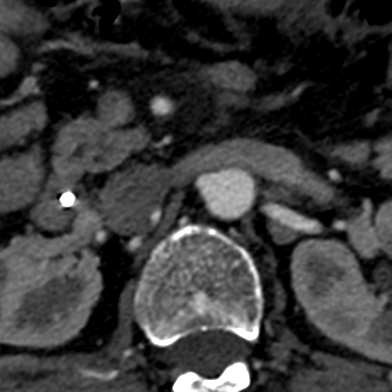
Transverse CT angiography image through the abdomen.
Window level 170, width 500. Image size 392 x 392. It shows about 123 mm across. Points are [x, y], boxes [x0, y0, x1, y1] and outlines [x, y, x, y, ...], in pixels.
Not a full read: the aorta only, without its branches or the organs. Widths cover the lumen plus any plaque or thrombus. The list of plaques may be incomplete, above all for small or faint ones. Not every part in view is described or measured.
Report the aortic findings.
Abdominal aorta: outline [228, 168, 239, 168, 252, 179, 250, 205, 239, 216, 216, 214, 200, 192, 200, 179, 205, 174]
- finding: not aneurysmal, dissected or narrowed
- size: measuring 17 by 15 mm